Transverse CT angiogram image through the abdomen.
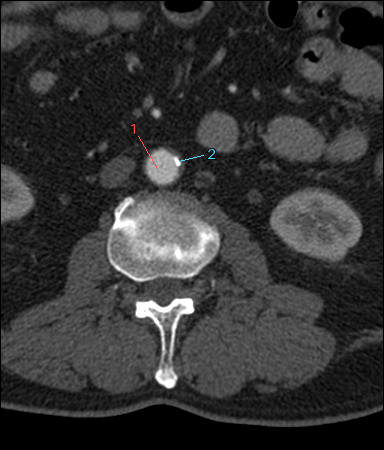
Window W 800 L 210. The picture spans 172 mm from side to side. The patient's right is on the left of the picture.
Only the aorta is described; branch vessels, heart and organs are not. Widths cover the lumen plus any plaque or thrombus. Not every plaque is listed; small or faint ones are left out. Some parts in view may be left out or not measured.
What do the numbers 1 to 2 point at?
1. Contrast-filled lumen of the abdominal aorta.
2. Wall calcification in the abdominal aorta.
No aneurysm, dissection or stenosis here. Atherosclerosis, with aortic wall calcification.